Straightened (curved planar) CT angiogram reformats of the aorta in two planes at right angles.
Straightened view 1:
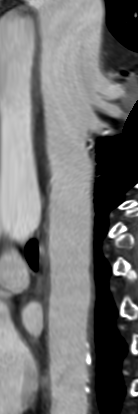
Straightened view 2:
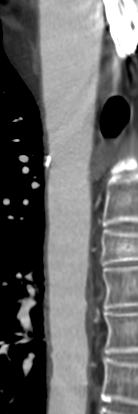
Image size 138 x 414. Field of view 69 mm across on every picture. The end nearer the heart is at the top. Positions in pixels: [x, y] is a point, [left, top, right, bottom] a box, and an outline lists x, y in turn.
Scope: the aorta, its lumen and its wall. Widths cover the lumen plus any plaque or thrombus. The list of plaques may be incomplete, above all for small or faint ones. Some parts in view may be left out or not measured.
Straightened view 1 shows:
Aorta from the ascending part to the descending thoracic part outline [27, 0, 100, 0, 102, 9, 97, 104, 90, 106, 101, 130, 89, 130, 92, 150, 88, 152, 92, 165, 86, 251, 92, 291, 88, 341, 92, 364, 87, 413, 48, 413, 46, 268, 51, 261, 53, 165, 41, 80, 40, 13]: not aneurysmal, dissected or narrowed, up to about 29 mm wide on this picture. Non-calcified plaque or thrombus: [49, 276]; [88, 323]. Wall calcification: [87, 389]; [88, 360].
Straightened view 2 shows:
Aorta from the ascending part to the descending thoracic part outline [40, 0, 92, 0, 99, 30, 100, 49, 86, 167, 89, 192, 86, 259, 91, 273, 92, 314, 89, 323, 89, 413, 48, 413, 46, 264, 50, 253, 51, 173, 44, 165, 51, 148, 44, 101]: single lumen, without aneurysm or stenosis, up to about 30 mm wide on this picture. Non-calcified plaque or thrombus: [49, 344]; [88, 316]. Wall calcification: [47, 163].
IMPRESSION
No aneurysm, dissection or stenosis here. Atherosclerosis, with calcified and non-calcified wall material.